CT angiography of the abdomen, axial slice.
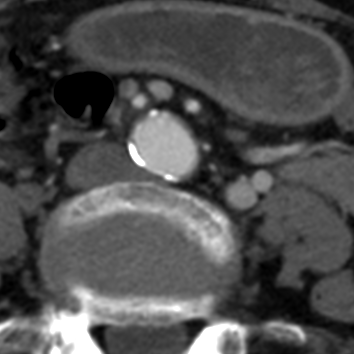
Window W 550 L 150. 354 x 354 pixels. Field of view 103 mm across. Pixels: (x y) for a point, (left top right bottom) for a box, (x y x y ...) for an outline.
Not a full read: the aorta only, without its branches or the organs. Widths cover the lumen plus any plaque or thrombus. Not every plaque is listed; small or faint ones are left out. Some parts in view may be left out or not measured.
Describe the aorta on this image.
Abdominal aorta outline (152 113 165 113 194 146 194 162 172 179 139 167 130 155 135 134): single lumen, without aneurysm or stenosis, 19 x 17 mm. Wall calcification: (134 155), along the right wall; (168 177), on the posterior side.